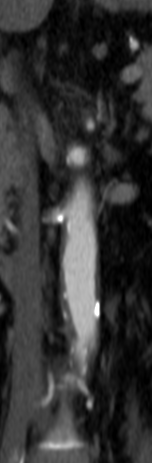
Coronal CT angiogram reformat of the abdominal aorta.
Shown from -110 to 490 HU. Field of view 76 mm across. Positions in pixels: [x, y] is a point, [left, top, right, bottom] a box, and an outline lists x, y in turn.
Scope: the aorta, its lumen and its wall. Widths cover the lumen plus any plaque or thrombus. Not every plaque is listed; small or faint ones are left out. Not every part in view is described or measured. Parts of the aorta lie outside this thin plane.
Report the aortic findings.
[{"segment": "abdominal aorta", "location": "[51, 182, 100, 314]", "finding": "not aneurysmal, dissected or narrowed", "size": "up to about 20 mm wide on this picture", "lumen": "outline [78, 190, 84, 190, 87, 195, 88, 214, 91, 218, 95, 241, 94, 297, 91, 314, 71, 313, 67, 298, 71, 290, 66, 286, 67, 275, 63, 268, 68, 234, 73, 224, 71, 219, 67, 219, 64, 211, 71, 204], near 310 HU", "non-calcified wall material": "[64, 238]; [64, 303]; [97, 283]", "calcified plaque": "[60, 218]; [97, 309]"},
{"segment": "abdominal aorta", "location": "[62, 315, 100, 384]", "finding": "narrowed lumen (stenosis)", "size": "greatest width here about 16 mm", "lumen": "outline [74, 315, 95, 315, 97, 318, 94, 322, 93, 342, 89, 341, 84, 348, 86, 354, 83, 361, 76, 351, 78, 335, 73, 322], about 310 HU", "non-calcified wall material": "outline [64, 319, 71, 320, 74, 325, 77, 335, 74, 345, 70, 345, 66, 338]; outline [94, 344, 96, 348, 93, 361, 86, 361, 89, 346]; [96, 337]", "calcified plaque": "[97, 315]"}]